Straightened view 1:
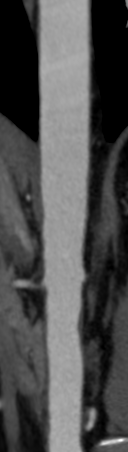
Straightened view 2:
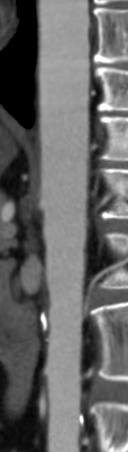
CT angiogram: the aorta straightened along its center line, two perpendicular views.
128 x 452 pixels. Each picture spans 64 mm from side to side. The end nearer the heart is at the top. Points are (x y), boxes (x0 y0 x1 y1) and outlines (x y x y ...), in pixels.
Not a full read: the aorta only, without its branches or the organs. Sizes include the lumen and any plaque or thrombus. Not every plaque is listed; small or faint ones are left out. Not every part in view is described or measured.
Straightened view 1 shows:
Aorta from the descending thoracic part to the abdominal part outline (40 0 87 0 88 9 87 165 80 246 83 278 78 313 82 315 78 345 82 368 80 451 50 451 51 425 47 423 51 416 48 315 45 314 47 293 43 283 46 248 41 182): not aneurysmal, dissected or narrowed, greatest width here about 24 mm. Non-calcified wall material: (79 326), near 60 HU.
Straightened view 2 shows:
Aorta from the descending thoracic part to the abdominal part outline (40 0 87 1 87 156 78 361 78 410 82 423 77 434 78 451 50 451 48 441 49 352 45 347 49 342 45 341 40 317 43 294 50 290 45 212 40 206): single lumen, without aneurysm or stenosis, greatest width here about 24 mm. Non-calcified wall material: (46 305); (46 333). Calcified plaque: (43 319); (81 419).
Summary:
No aneurysm, dissection or stenosis here. Atherosclerosis, with calcified plaque and non-calcified plaque or thrombus.